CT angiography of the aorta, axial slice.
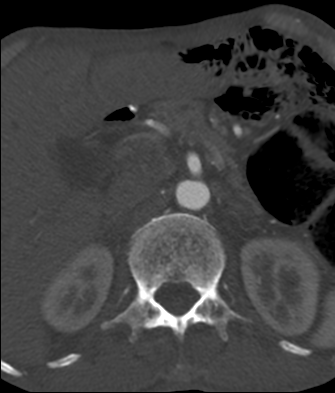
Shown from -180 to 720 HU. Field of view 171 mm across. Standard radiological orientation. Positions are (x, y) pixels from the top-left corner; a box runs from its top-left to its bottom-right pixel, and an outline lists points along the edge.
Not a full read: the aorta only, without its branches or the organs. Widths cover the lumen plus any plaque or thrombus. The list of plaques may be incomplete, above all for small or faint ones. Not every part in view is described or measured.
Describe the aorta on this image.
[{"segment": "aorta", "location": "(177, 182)-(207, 207)", "finding": "single lumen, without aneurysm or stenosis", "size": "17 x 13 mm", "patent lumen": "near 390 HU"}]